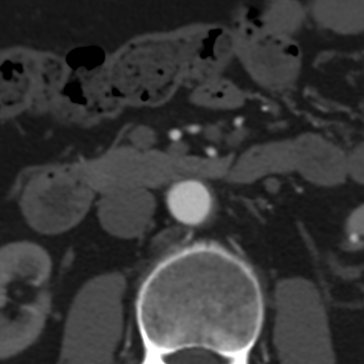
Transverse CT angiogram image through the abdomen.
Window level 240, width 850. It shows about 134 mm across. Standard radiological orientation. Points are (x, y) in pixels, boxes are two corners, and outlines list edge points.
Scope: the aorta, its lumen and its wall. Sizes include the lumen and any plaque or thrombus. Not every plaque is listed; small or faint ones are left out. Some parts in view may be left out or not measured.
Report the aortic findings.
Abdominal aorta (168, 177)-(216, 227): no aneurysm, dissection or stenosis, diameter about 18 mm.